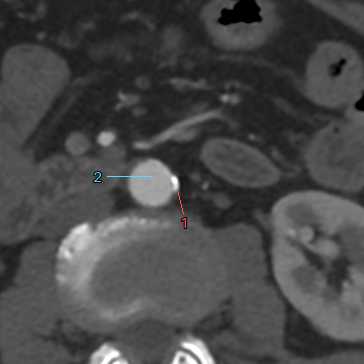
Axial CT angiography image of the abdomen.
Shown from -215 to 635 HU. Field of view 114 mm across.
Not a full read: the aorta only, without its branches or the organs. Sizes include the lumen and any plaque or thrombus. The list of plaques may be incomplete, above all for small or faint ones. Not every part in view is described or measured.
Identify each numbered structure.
1. Wall calcification in the abdominal aorta.
2. Lumen of the abdominal aorta.
No aneurysm, dissection or stenosis here. Atherosclerosis, with calcified plaque.